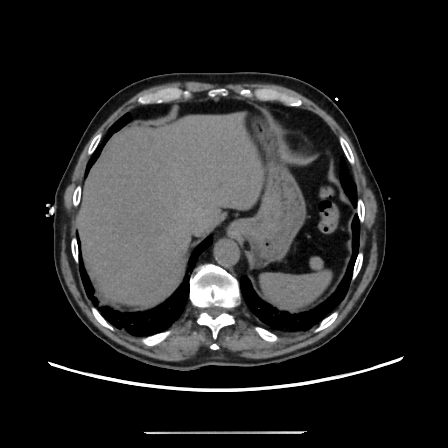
CT of the aorta, axial slice.
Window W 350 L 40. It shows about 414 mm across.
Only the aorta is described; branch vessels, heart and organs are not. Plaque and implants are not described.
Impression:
This is an unenhanced scan. The aortic blood measures about 40 HU. No significant aortic disease.